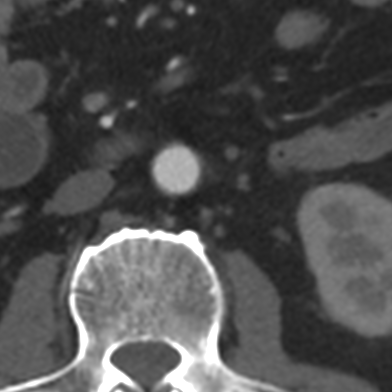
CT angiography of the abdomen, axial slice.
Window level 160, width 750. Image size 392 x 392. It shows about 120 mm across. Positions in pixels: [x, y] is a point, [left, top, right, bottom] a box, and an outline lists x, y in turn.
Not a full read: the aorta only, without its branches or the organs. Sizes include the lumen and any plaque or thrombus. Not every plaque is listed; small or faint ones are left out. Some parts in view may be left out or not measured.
Aorta:
Abdominal aorta [155, 149, 196, 190]: single lumen, without aneurysm or stenosis, diameter about 13 mm.
Conclusion:
No aneurysm, dissection or stenosis here.